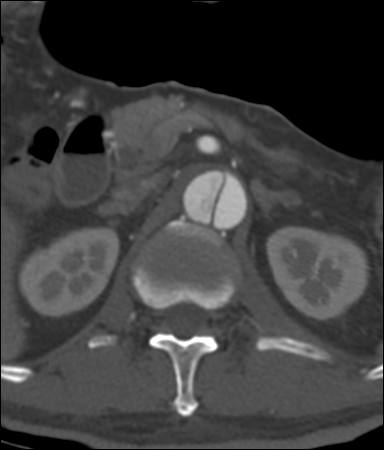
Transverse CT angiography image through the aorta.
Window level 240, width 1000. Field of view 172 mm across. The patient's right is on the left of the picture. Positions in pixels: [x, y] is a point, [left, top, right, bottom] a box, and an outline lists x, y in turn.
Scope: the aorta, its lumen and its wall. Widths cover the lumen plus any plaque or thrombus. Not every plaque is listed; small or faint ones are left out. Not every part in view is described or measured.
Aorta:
Aorta [185, 171, 246, 228]: dissected, with a true and a false lumen, about 27 mm across. True lumen: outline [228, 175, 239, 182, 245, 195, 246, 208, 243, 217, 235, 225, 219, 228, 214, 223, 216, 204], on the left side. False lumen: outline [209, 171, 219, 171, 222, 174, 222, 182, 213, 199, 209, 221, 202, 222, 188, 214, 185, 208, 185, 192, 193, 179], on the right side, near 390 HU.
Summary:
Dissection of the aorta.